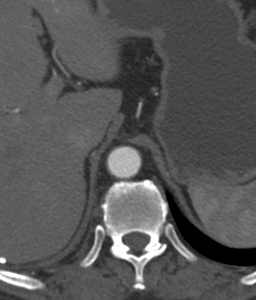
CT angiogram of the aorta, axial slice.
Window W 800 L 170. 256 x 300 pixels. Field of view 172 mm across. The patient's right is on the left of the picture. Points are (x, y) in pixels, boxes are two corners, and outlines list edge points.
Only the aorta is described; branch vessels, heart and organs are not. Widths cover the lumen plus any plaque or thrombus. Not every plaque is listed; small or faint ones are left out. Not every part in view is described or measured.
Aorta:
Aorta outline (120, 148) (130, 148) (137, 154) (139, 159) (139, 165) (136, 171) (128, 176) (118, 176) (109, 166) (110, 155): single lumen, without aneurysm or stenosis, diameter about 20 mm. Contrast-filled lumen: near 340 HU.
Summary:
No aneurysm, dissection or stenosis here.